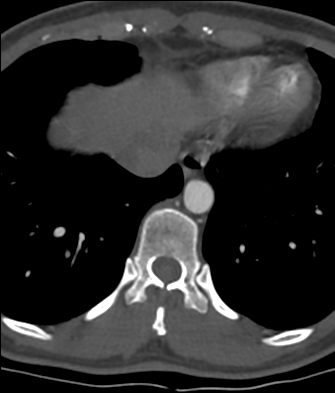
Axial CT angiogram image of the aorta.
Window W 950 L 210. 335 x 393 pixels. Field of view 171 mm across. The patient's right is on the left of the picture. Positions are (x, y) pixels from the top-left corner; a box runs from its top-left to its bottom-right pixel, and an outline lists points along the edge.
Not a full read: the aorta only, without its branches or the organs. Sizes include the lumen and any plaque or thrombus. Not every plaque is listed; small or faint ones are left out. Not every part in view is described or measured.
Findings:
Aorta (185, 182)-(214, 211): normal, about 16 mm across.
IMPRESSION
Normal aorta here.